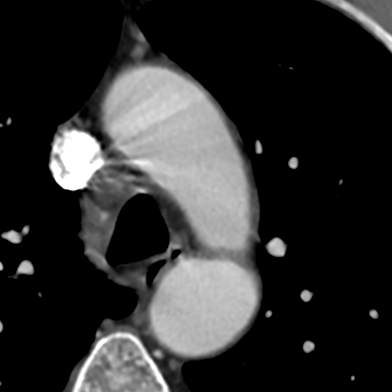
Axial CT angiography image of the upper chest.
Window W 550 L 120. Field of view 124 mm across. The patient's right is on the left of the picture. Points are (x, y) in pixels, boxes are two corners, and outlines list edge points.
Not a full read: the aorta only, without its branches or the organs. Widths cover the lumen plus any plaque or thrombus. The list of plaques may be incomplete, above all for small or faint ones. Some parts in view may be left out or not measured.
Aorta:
Aortic arch outline (143, 65) (170, 69) (207, 95) (239, 140) (253, 181) (258, 241) (241, 262) (256, 281) (256, 306) (225, 345) (201, 355) (166, 347) (151, 330) (149, 308) (162, 276) (202, 243) (183, 207) (105, 129) (113, 82): no aneurysm, dissection or stenosis, seen along its length, about 32 mm in width. Non-calcified plaque or thrombus: (254, 232), about 20 HU.
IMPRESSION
No aneurysm, dissection or stenosis here. Atherosclerosis, with non-calcified plaque or thrombus.